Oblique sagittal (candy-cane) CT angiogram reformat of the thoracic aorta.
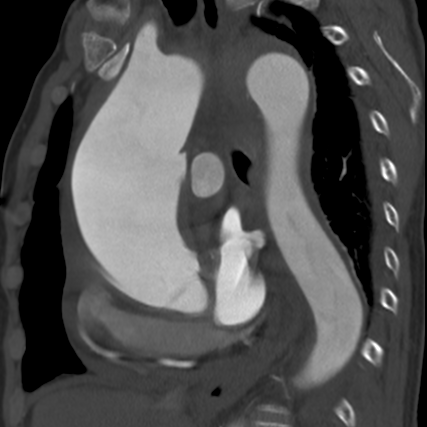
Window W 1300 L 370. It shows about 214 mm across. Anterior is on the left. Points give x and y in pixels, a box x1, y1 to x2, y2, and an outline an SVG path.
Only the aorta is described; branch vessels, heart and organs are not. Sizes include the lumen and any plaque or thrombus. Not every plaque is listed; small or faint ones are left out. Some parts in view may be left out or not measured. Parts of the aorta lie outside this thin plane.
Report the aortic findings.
Ascending aorta: x1=70 y1=37 x2=205 y2=244
- finding: aneurysm
- size: greatest width here about 56 mm
Aorta from the arch to the descending thoracic part: outline M271 51L298 59L308 76L309 101L298 140V179L311 211L348 271L363 310L361 335L351 358L334 376L306 388L297 386L294 379L305 367L313 347L315 320L271 232L265 205L266 128L245 84L251 63Z
- finding: not aneurysmal, dissected or narrowed
- size: greatest width here about 30 mm